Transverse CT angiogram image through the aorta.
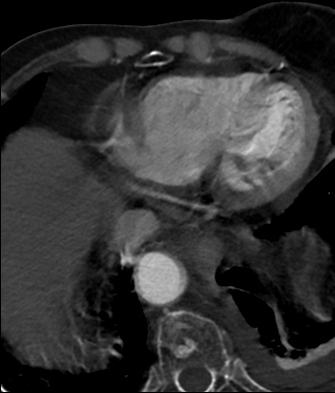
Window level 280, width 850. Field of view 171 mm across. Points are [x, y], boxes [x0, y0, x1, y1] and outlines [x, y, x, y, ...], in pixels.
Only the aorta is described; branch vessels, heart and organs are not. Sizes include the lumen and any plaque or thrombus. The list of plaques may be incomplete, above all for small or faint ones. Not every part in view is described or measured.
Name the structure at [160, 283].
Lumen of the aorta.
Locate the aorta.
Outline [159, 250, 165, 250, 181, 261, 184, 286, 172, 300, 153, 303, 144, 298, 136, 288, 135, 275, 138, 271, 139, 261, 146, 254].
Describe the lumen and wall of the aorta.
Lumen: about 440 HU.
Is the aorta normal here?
Single lumen, without aneurysm or stenosis.
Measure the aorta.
Measuring 28 by 25 mm.